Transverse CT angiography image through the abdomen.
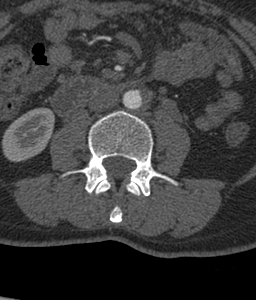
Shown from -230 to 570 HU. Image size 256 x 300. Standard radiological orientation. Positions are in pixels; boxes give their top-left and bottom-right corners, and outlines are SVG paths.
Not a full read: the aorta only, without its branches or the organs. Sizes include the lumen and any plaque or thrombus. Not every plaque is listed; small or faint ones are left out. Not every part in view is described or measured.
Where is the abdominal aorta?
Outline M130 90L136 91L141 98V103L138 107L130 108L123 102L124 94Z.
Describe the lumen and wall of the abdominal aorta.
Contrast-filled lumen: near 300 HU.
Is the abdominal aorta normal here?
Not aneurysmal, dissected or narrowed.